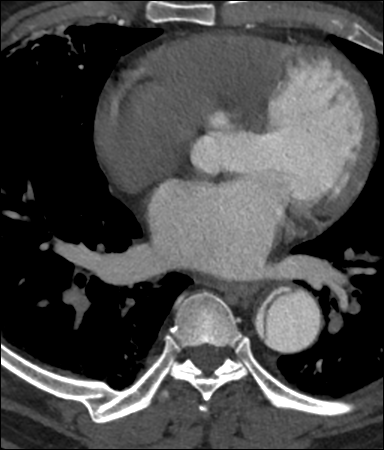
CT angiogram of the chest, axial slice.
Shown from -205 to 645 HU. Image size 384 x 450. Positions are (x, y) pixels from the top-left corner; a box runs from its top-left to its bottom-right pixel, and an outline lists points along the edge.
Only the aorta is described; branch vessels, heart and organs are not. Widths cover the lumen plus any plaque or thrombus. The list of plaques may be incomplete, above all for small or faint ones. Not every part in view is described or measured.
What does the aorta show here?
Descending thoracic aorta (255, 287)-(320, 351): dissected, with a true and a false lumen. True lumen: outline (279, 287) (288, 287) (289, 289) (285, 293) (281, 291) (275, 294) (266, 303) (263, 315) (263, 335) (260, 336) (255, 321) (258, 309) (273, 290), on the right anterior side, about 350 HU. False lumen: outline (289, 290) (292, 292) (302, 290) (308, 293) (317, 306) (320, 326) (314, 339) (305, 347) (296, 351) (280, 351) (269, 347) (263, 340) (266, 333) (264, 315) (273, 302), about 380 HU.